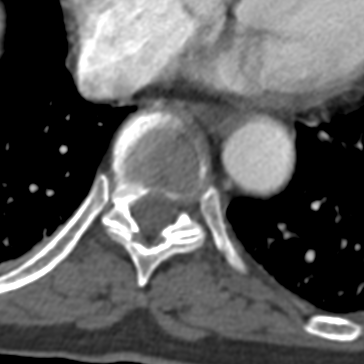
CT angiogram of the chest, axial slice.
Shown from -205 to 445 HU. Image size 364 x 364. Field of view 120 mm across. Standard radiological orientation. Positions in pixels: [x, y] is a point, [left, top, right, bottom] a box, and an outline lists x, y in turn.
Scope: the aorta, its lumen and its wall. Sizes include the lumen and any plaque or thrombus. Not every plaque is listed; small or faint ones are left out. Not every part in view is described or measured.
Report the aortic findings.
Descending thoracic aorta [224, 117, 292, 191]: single lumen, without aneurysm or stenosis, diameter about 23 mm.